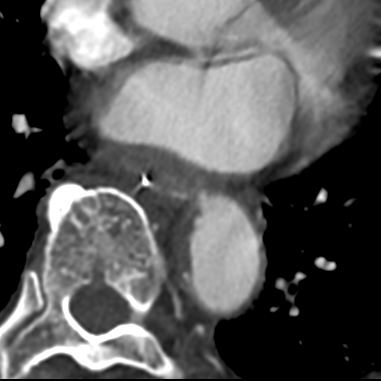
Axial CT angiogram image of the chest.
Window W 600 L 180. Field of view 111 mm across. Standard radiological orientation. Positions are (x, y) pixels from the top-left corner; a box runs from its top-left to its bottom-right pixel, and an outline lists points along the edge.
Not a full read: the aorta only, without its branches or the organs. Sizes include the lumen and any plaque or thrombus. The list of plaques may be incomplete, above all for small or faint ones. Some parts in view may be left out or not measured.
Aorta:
Descending thoracic aorta (172, 194)-(265, 308): not aneurysmal, dissected or narrowed, about 26 mm wide, cut at a slant. Lumen: outline (216, 197) (231, 201) (231, 214) (240, 211) (250, 226) (249, 234) (229, 250) (233, 273) (239, 275) (243, 264) (248, 272) (256, 270) (249, 292) (231, 308) (212, 308) (193, 283) (191, 247) (197, 218) (204, 214) (201, 203), near 280 HU. Non-calcified wall material: (182, 254), along the right wall.
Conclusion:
No aneurysm, dissection or stenosis here. Atherosclerosis, with non-calcified plaque or thrombus.